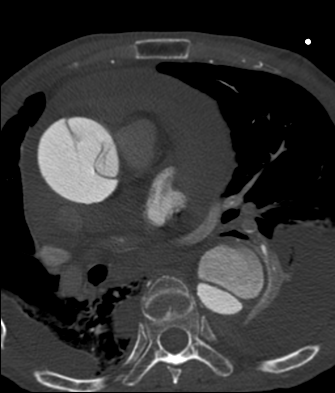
CT angiogram of the chest, axial slice.
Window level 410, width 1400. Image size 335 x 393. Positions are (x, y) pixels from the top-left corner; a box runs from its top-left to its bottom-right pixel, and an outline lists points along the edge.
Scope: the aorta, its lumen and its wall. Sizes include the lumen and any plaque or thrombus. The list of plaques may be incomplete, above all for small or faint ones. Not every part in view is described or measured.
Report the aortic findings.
Proximal ascending aorta: (38, 117)-(118, 203)
- finding: dissection
- true lumen: (91, 138), along the left anterior wall
- false lumen: (64, 168), along the right posterior wall, about 730 HU
Descending aorta: (197, 244)-(264, 315)
- finding: dissection, with two lumens
- true lumen: (222, 302), on the right posterior side
- false lumen: outline (220, 245) (227, 245) (233, 249) (247, 248) (257, 257) (261, 265) (263, 280) (261, 290) (253, 298) (241, 298) (214, 282) (198, 277) (198, 267) (202, 255), on the anterior side, near 410 HU
- non-calcified wall material: outline (257, 296) (258, 298) (254, 303) (248, 307) (243, 307) (240, 299) (248, 300), on the left posterior side
- calcified plaque: (199, 293), along the right posterior wall
Stanford type A dissection, since it involves the ascending aorta.